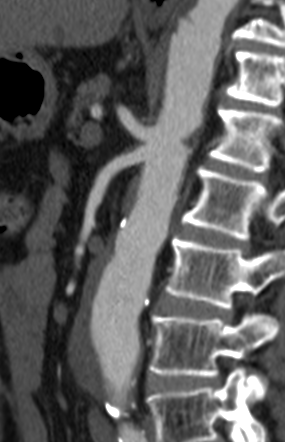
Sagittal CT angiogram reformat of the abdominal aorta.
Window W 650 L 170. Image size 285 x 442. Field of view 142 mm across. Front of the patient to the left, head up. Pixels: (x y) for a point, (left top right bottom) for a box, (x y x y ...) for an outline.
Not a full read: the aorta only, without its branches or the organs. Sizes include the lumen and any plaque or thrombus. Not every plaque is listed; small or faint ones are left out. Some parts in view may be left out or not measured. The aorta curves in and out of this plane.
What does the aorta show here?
Aorta from the descending thoracic part to the abdominal part: outline (178 0 241 0 236 11 243 14 220 33 202 104 200 144 189 150 182 168 172 229 153 262 108 264 119 225 138 199 145 170 140 146 165 108 173 31 167 23 183 4)
- finding: single lumen, without aneurysm or stenosis
- size: greatest width here about 24 mm
- non-calcified wall material: (183 10); (191 141); (231 15)
- calcified plaque: (123 223)
Abdominal aorta: (68 263 153 402)
- finding: aneurysm
- size: greatest width here about 36 mm
- patent lumen: (117 311)
- non-calcified wall material: outline (100 272 102 275 92 302 90 328 99 354 102 373 113 390 111 402 103 402 94 397 74 380 70 369 71 361 68 357 68 338 72 334 81 303 85 302 84 293 95 284 94 275); outline (130 385 134 386 133 396 129 402 124 402 125 392); (134 373)
- calcified plaque: (146 302)